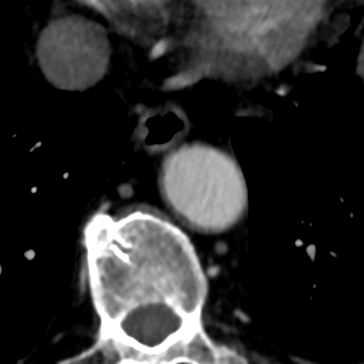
CT angiography of the chest, axial slice.
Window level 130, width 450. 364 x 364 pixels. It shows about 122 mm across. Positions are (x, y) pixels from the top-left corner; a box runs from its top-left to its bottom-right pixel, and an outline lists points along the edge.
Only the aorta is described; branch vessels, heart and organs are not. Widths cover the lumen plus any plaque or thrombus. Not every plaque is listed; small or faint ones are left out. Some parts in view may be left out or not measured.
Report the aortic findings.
Descending thoracic aorta outline (183, 147) (214, 149) (228, 157) (242, 175) (244, 205) (238, 217) (226, 227) (199, 227) (167, 201) (163, 187) (165, 161): single lumen, without aneurysm or stenosis, short axis about 25 mm (oblique cut). Contrast-filled lumen: near 210 HU.